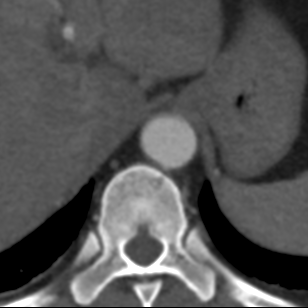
Axial CT angiogram image of the aorta.
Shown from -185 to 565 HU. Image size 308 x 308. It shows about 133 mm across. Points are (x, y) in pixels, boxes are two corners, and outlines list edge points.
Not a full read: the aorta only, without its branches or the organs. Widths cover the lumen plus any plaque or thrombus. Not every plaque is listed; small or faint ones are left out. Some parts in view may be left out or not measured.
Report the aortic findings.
[{"segment": "aorta", "location": "outline (158, 118) (175, 118) (185, 123) (195, 137) (192, 153) (177, 166) (164, 166) (145, 149) (143, 133) (148, 125)", "finding": "normal", "size": "diameter about 22 mm", "contrast-filled lumen": "about 270 HU"}]